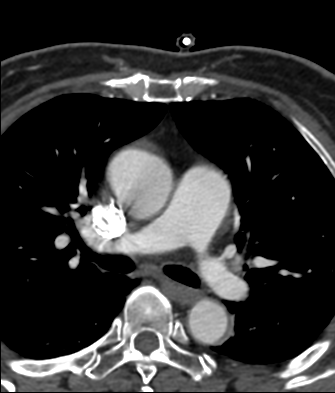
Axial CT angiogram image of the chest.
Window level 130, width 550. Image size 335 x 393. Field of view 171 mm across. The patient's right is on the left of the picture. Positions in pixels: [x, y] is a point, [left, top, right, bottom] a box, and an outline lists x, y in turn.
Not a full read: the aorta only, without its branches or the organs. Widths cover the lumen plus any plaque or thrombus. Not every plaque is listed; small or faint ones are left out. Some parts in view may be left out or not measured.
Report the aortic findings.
Ascending aorta [110, 145, 171, 215]: not aneurysmal, dissected or narrowed, diameter about 34 mm.
Descending aorta [186, 296, 233, 344]: no aneurysm, dissection or stenosis, about 25 mm across. Lumen: outline [202, 301, 208, 301, 219, 307, 226, 318, 224, 331, 211, 342, 197, 337, 190, 325, 190, 314]. Non-calcified plaque or thrombus: [228, 311], along the left anterior wall, about 60 HU.